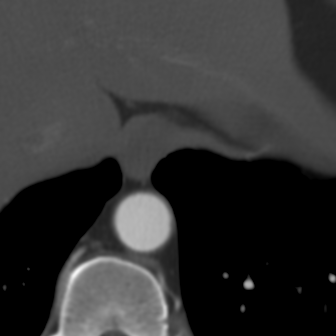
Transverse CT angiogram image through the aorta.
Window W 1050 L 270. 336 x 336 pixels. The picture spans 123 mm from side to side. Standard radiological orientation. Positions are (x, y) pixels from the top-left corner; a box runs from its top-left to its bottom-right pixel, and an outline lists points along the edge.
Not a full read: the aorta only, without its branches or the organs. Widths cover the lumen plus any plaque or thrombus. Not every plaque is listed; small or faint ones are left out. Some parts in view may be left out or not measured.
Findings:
Aorta (114, 192)-(171, 251): not aneurysmal, dissected or narrowed, measuring 22 by 21 mm. Patent lumen: near 480 HU.
IMPRESSION
No aneurysm, dissection or stenosis here.